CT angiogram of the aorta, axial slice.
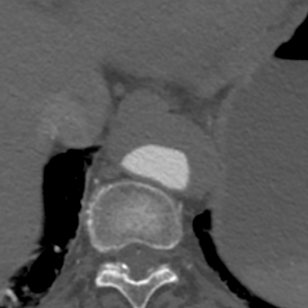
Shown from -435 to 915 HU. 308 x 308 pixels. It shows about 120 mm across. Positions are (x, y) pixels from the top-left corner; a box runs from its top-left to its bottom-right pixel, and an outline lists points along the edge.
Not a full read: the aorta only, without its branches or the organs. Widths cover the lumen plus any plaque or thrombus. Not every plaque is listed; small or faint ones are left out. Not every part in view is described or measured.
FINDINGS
Aorta outline (136, 94) (155, 96) (169, 113) (186, 118) (207, 137) (216, 158) (216, 169) (209, 184) (199, 193) (182, 193) (153, 179) (130, 173) (112, 157) (108, 141) (120, 123) (122, 108): dissection, with two lumens, about 30 mm wide, cut at a slant. True lumen: (161, 169), along the posterior wall. False lumen: (145, 117), near 80 HU.
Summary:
Dissection of the aorta.